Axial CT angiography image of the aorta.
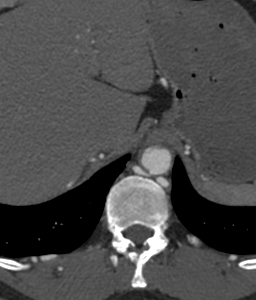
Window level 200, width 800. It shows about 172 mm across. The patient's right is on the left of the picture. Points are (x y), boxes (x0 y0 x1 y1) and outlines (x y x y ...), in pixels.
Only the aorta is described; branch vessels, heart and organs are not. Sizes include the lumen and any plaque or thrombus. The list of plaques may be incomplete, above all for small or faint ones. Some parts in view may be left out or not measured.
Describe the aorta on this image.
Aorta (142 147 170 174): unremarkable, diameter about 19 mm. Lumen: about 330 HU.